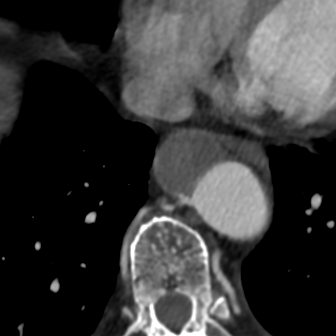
Transverse CT angiography image through the chest.
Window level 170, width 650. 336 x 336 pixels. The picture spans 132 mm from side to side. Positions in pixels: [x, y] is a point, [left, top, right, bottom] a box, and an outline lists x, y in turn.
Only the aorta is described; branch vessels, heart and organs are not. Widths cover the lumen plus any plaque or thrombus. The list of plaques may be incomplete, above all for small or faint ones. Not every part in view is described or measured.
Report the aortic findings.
Descending thoracic aorta [160, 134, 265, 236]: dissection, seen along its length, about 26 mm in width. True lumen: [229, 199], about 280 HU. Non-calcified wall material: outline [184, 134, 205, 134, 226, 155, 225, 162, 214, 165, 197, 182, 190, 197, 179, 191, 170, 191, 160, 177, 160, 156, 163, 150], near 60 HU.